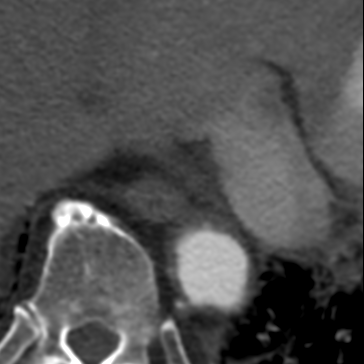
CT angiography of the chest, axial slice.
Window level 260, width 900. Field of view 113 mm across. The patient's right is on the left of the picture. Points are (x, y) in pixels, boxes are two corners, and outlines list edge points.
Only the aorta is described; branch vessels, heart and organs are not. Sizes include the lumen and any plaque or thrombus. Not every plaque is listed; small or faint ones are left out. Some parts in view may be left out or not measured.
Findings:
Descending aorta outline (203, 221) (233, 225) (249, 241) (253, 251) (251, 293) (234, 312) (222, 317) (194, 312) (181, 301) (175, 286) (172, 268) (175, 244) (192, 225): no aneurysm, dissection or stenosis, about 26 mm wide, cut at a slant. Contrast-filled lumen: outline (205, 225) (234, 238) (247, 256) (245, 292) (235, 308) (191, 304) (177, 278) (179, 256) (175, 247) (179, 238), near 460 HU. Non-calcified plaque or thrombus: outline (203, 305) (227, 312) (222, 317) (206, 317) (195, 310), on the posterior side; outline (210, 221) (233, 225) (249, 241) (253, 256) (248, 257) (234, 237) (213, 230), along the left anterior wall.
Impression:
No aneurysm, dissection or stenosis here. Atherosclerosis, with non-calcified plaque or thrombus.